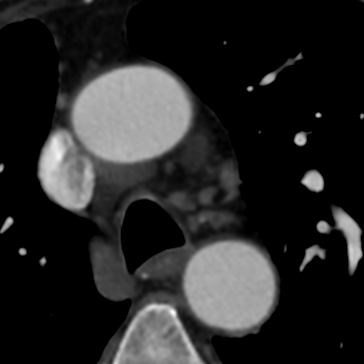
CT angiography of the chest, axial slice.
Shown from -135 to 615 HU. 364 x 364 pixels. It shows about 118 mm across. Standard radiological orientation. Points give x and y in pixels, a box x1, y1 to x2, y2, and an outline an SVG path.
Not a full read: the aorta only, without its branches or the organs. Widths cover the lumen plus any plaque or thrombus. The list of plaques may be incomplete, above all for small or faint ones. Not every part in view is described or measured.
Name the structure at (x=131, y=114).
Lumen of the ascending aorta.
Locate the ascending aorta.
x1=71 y1=66 x2=192 y2=164.
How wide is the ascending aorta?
Short axis about 32 mm (oblique cut).
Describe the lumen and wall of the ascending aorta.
Lumen: about 360 HU.
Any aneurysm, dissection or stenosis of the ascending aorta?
Not aneurysmal, dissected or narrowed.
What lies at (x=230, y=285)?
Lumen of the descending aorta.
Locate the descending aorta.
x1=182 y1=241 x2=274 y2=331.
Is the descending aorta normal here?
Not aneurysmal, dissected or narrowed.
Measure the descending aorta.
About 30 mm across.
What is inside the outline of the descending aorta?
Lumen: near 350 HU.